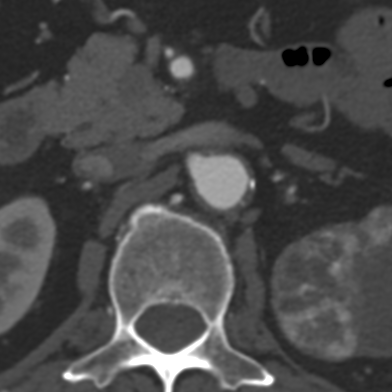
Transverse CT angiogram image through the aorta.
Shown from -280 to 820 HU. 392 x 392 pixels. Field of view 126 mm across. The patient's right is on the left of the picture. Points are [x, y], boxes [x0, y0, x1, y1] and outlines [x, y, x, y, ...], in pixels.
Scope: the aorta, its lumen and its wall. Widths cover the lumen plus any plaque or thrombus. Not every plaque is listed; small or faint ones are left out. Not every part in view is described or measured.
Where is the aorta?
[194, 156, 252, 209].
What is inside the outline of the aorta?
Contrast-filled lumen: near 420 HU. Calcified plaque: [252, 184], along the left wall.
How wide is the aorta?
19 x 17 mm.
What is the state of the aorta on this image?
No aneurysm, dissection or stenosis.